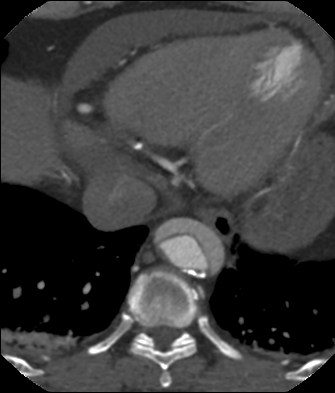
Axial CT angiogram image of the aorta.
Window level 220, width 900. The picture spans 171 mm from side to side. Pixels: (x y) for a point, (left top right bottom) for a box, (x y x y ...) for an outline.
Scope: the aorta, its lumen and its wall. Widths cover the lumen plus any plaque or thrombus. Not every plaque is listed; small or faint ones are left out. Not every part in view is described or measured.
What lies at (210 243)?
False lumen of the aorta.
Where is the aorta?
Outline (176 219 196 221 207 228 219 241 222 248 219 265 204 277 185 274 170 261 157 242 157 231 168 221).
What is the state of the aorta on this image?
Dissected, with a true and a false lumen.
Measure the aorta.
About 26 mm wide, cut at a slant.
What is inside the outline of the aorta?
True lumen: outline (184 234 191 235 205 254 206 269 188 269 182 265 181 267 175 265 159 246 165 240), on the right posterior side. False lumen: outline (176 219 196 221 207 228 218 239 219 246 222 248 222 256 217 259 213 256 207 257 203 244 194 232 177 231 158 239 157 231 168 221), along the anterior wall, near 220 HU. Wall calcification: (192 272), on the posterior side.